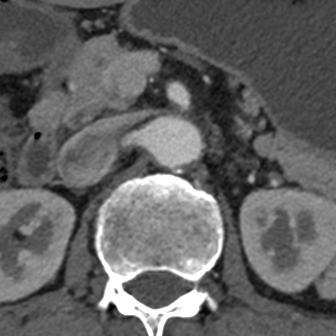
Axial CT angiography image of the abdomen.
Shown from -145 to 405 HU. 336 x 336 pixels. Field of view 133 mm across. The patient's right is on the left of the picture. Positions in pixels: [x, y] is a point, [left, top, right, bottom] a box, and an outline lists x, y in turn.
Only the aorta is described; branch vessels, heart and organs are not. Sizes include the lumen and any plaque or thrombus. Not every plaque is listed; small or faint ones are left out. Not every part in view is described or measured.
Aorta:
Abdominal aorta outline [157, 117, 181, 117, 198, 129, 202, 153, 191, 169, 174, 172, 166, 165, 159, 164, 142, 145, 142, 129]: no aneurysm, dissection or stenosis, about 23 mm across. Contrast-filled lumen: near 240 HU. Non-calcified plaque or thrombus: [191, 165], on the left posterior side, about 40 HU.
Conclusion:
No aneurysm, dissection or stenosis here. Atherosclerosis, with non-calcified plaque or thrombus.